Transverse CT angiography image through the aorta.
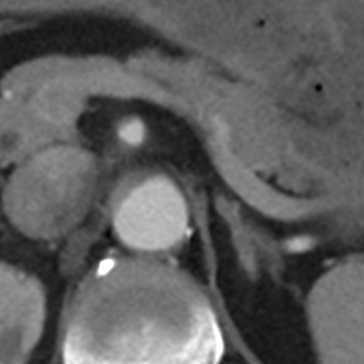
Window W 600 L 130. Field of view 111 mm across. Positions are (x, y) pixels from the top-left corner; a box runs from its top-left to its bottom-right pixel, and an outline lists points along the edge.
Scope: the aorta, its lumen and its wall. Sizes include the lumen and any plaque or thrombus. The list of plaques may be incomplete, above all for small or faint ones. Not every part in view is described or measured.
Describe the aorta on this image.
Aorta outline (149, 180) (169, 183) (184, 205) (187, 231) (166, 248) (136, 248) (126, 243) (115, 227) (119, 206) (135, 187): single lumen, without aneurysm or stenosis, diameter about 22 mm.